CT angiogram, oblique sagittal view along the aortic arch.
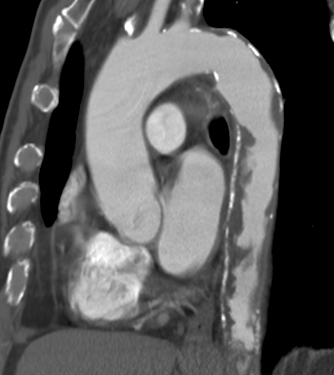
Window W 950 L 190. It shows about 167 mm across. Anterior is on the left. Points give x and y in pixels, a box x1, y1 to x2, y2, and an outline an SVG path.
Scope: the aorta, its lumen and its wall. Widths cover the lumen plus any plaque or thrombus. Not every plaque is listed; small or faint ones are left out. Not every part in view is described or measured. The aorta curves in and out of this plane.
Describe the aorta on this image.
Aorta from the ascending part to the arch x1=86 y1=4 x2=235 y2=175: not aneurysmal, dissected or narrowed, up to about 30 mm wide on this picture. Non-calcified plaque or thrombus: (x=190, y=15); (x=220, y=33). Calcified plaque: (x=127, y=26); (x=195, y=30); (x=198, y=9); (x=216, y=75); (x=230, y=33).
Aorta from the arch to the diaphragm x1=218 y1=32 x2=284 y2=370: non-enhancing thickening of the wall that narrows the lumen, greatest width here about 25 mm. Patent lumen: (x=240, y=303); (x=246, y=86). Wall thickening: outline M241 126L255 142L246 148V168L252 173L241 200L244 228L237 245L252 246V264L235 268V293L228 304L235 322L231 335L249 350L247 363L230 357L224 349L225 316L219 302L228 273L226 224L235 204Z; outline M257 252L265 259L263 266L266 273L259 312L252 313L249 301L257 299L250 296L255 290L253 288L257 279L255 264Z; outline M273 90L281 95L277 100L279 113L283 116L281 124L283 127L280 133L270 117Z. Calcified plaque: (x=232, y=195); (x=256, y=52); (x=278, y=90).